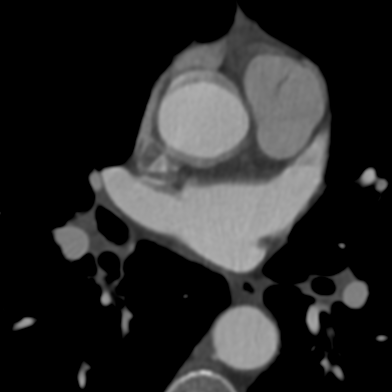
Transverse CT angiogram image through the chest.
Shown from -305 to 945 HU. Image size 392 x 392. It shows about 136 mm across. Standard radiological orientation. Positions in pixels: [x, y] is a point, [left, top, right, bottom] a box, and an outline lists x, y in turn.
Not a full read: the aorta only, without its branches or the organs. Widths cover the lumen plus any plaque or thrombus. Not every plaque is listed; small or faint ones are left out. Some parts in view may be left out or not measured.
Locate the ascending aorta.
[157, 70, 247, 162].
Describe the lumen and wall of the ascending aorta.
Lumen: near 500 HU.
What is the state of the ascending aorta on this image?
Not aneurysmal, dissected or narrowed.
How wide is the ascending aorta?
Diameter about 32 mm.
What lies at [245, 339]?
Lumen of the descending thoracic aorta.
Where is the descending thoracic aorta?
[213, 306, 276, 369].
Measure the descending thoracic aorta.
Measuring 23 by 22 mm.
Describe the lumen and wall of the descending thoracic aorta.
Lumen: near 470 HU.
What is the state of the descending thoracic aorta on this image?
No aneurysm, dissection or stenosis.